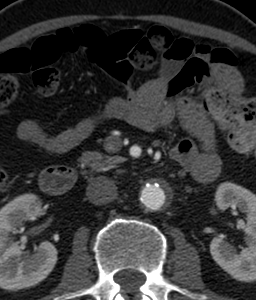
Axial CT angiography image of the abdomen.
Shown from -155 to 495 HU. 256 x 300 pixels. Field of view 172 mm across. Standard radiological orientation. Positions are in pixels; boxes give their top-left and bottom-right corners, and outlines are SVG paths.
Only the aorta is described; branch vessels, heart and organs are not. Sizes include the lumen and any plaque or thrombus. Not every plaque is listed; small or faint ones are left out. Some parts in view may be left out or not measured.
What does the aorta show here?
Abdominal aorta: x1=140 y1=179 x2=172 y2=211
- finding: dissection
- size: diameter about 22 mm
- true lumen: outline M151 185L161 189L164 195L162 204L156 209L147 206L142 195L143 189Z
- false lumen: outline M151 179H161L165 181L172 191V200L170 204L161 211L156 210L163 204L165 195L158 183L155 182L152 184L148 182Z, on the left side, about 50 HU
- wall calcification: (x=142, y=199), on the right side; (x=147, y=185), along the right anterior wall; (x=156, y=185), on the anterior side